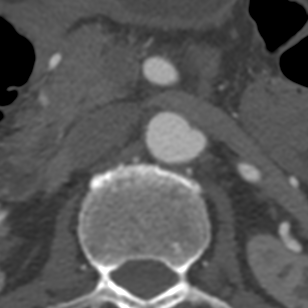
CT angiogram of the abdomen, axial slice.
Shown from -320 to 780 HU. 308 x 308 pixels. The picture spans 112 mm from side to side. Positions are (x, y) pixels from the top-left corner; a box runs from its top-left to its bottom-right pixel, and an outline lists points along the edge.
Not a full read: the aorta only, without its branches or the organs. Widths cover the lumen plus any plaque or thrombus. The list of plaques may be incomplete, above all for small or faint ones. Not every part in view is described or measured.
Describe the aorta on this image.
[{"segment": "abdominal aorta", "location": "(148, 114)-(202, 161)", "finding": "single lumen, without aneurysm or stenosis", "size": "short axis about 16 mm (oblique cut)", "contrast-filled lumen": "near 410 HU"}]